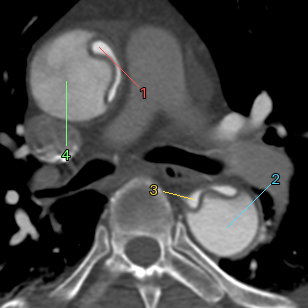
CT angiography of the chest, axial slice.
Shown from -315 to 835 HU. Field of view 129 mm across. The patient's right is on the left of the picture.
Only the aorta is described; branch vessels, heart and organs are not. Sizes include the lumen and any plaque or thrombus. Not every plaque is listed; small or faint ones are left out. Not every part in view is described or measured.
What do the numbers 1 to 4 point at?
1. True lumen of the ascending aorta.
2. False lumen of the descending thoracic aorta.
3. True lumen of the descending thoracic aorta.
4. False lumen of the ascending aorta.
Dissection of the ascending aorta and descending thoracic aorta. Stanford type A dissection, since it involves the ascending aorta.